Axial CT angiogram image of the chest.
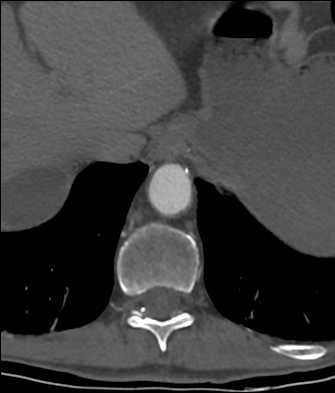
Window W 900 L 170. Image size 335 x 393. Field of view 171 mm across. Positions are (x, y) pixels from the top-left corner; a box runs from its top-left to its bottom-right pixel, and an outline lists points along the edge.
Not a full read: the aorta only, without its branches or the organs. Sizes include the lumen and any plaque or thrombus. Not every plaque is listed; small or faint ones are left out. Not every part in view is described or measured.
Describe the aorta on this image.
Descending thoracic aorta (149, 165)-(190, 214): no aneurysm, dissection or stenosis, 26 x 22 mm. Patent lumen: near 330 HU.